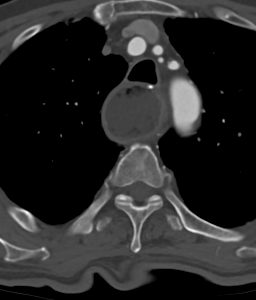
Transverse CT angiogram image through the upper chest.
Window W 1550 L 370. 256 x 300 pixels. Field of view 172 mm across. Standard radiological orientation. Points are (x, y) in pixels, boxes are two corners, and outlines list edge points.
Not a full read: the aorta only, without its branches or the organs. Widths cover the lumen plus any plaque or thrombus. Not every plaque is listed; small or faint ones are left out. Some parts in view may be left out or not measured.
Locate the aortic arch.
(170, 79)-(200, 131).
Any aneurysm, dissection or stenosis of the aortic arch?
Single lumen, without aneurysm or stenosis.
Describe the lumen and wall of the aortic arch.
Patent lumen: near 700 HU. Non-calcified wall material: (196, 125).
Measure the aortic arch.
Seen along its length, about 18 mm in width.